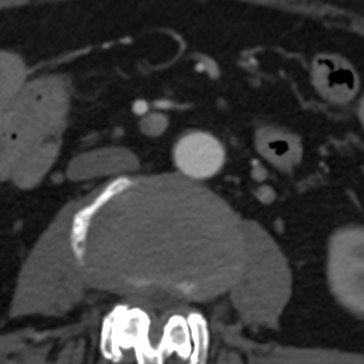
Transverse CT angiography image through the abdomen.
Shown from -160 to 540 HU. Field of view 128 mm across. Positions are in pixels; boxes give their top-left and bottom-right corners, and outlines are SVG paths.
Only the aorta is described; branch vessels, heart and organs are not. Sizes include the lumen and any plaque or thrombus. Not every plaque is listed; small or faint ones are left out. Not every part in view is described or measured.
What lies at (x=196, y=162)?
Patent lumen of the abdominal aorta.
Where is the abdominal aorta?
Outline M196 134L210 136L221 149V161L209 175H190L177 163V147L185 138Z.
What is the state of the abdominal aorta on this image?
Not aneurysmal, dissected or narrowed.
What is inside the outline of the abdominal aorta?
Patent lumen: about 270 HU.
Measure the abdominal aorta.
Diameter about 15 mm.